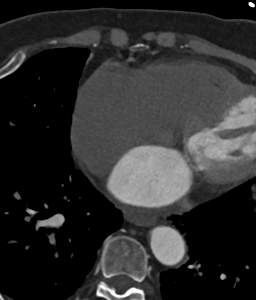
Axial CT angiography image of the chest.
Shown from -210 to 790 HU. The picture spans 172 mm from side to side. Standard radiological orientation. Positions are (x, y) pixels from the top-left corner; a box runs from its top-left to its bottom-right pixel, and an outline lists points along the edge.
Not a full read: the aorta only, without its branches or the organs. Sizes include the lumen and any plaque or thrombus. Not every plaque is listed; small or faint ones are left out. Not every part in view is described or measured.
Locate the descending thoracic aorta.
(151, 227)-(183, 264).
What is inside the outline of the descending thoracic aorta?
Patent lumen: about 420 HU.
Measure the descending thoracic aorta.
Short axis about 21 mm (oblique cut).
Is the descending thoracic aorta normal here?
Single lumen, without aneurysm or stenosis.